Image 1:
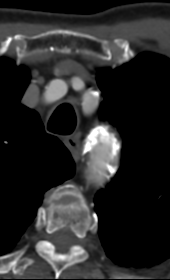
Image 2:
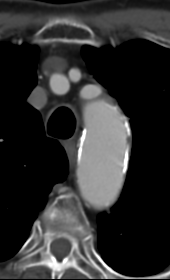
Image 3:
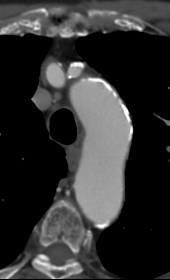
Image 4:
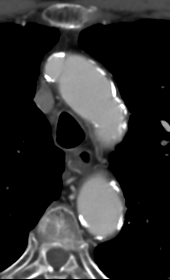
CT angiography of the aorta, axial stack going downward.
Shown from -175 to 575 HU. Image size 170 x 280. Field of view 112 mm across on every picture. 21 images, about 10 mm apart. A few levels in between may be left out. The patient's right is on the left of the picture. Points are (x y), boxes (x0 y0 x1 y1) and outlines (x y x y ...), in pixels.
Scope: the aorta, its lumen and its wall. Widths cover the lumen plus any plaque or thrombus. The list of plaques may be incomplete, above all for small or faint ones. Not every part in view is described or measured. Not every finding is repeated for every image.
Image 3. Aortic arch (70 76 132 227): no aneurysm, dissection or stenosis, seen along its length, about 32 mm in width. Wall calcification: (101 226); (108 87); (126 111).
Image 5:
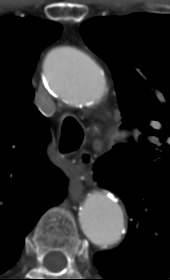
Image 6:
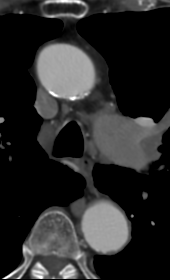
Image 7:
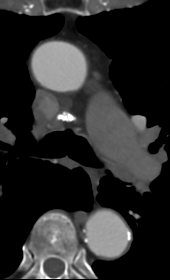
Image 5. Ascending aorta (42 46 106 108): slightly wide (borderline), with no dissection or stenosis, short axis about 36 mm (oblique cut). Wall calcification: (46 85), along the right posterior wall; (80 105), along the posterior wall. Descending aorta (78 189 125 247): no dissection or stenosis seen; the true width is hard to judge on this cut, short axis about 30 mm (oblique cut). Wall calcification: (81 208), along the right anterior wall; (111 196), on the anterior side; (123 231), along the left posterior wall.
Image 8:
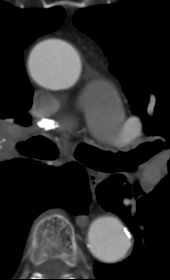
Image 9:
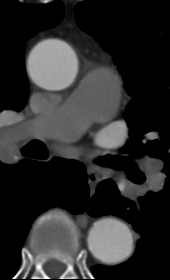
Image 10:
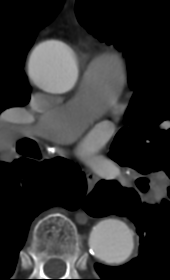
Image 10. Ascending aorta (27 40 78 93): borderline calibre; not dissected or narrowed, diameter about 35 mm. Descending aorta (88 219 133 264): mildly dilated, 31 x 30 mm. Wall calcification: (91 251), on the right posterior side.
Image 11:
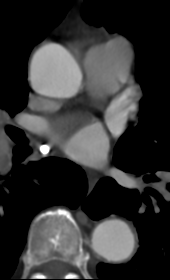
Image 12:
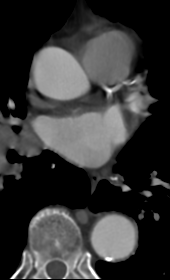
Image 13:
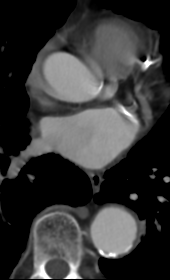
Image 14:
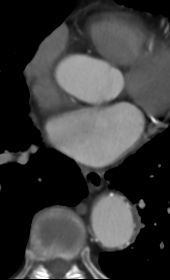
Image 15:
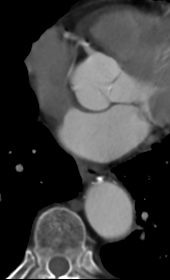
Image 13. Proximal ascending aorta (43 52 100 101): no dissection or stenosis seen; the true width is hard to judge on this cut, short axis about 30 mm (oblique cut). Descending aorta (89 207 136 257): mild dilatation, diameter about 32 mm. Wall calcification: (101 252), along the posterior wall.
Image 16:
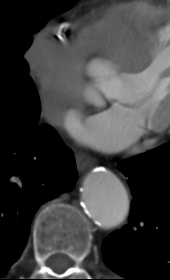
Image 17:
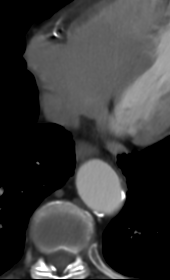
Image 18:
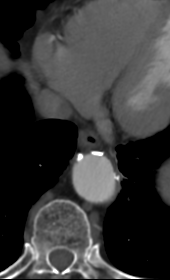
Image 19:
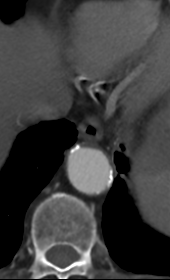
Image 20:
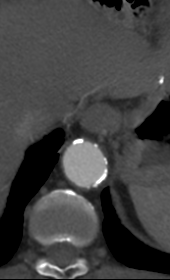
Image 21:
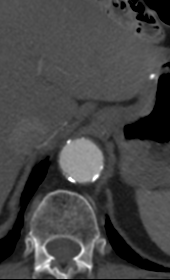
Image 20. Aorta (63 139 107 187): wider than usual, measuring 34 by 29 mm. Wall calcification: (79 141), on the anterior side; (102 178), on the left posterior side; (105 161), along the left wall.
Conclusion:
Mild dilatation of the descending aorta, seen from images 4 to 21. Borderline calibre of the ascending aorta, seen from images 5 to 12. No dissection or stenosis on these images. Atherosclerosis, with calcified plaque and non-calcified plaque or thrombus.